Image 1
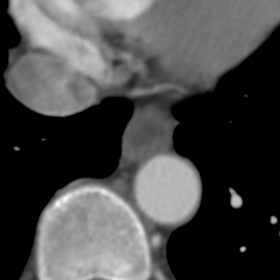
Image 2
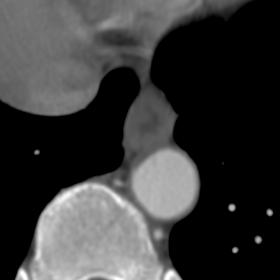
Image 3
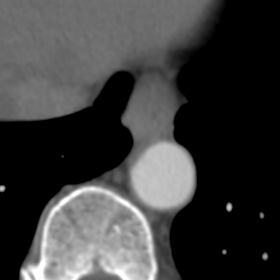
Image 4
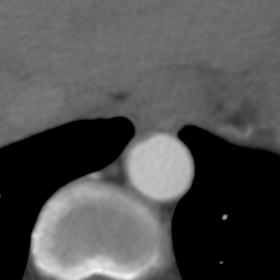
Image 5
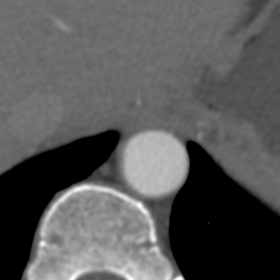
Axial CT angiography series of the aorta from top to bottom.
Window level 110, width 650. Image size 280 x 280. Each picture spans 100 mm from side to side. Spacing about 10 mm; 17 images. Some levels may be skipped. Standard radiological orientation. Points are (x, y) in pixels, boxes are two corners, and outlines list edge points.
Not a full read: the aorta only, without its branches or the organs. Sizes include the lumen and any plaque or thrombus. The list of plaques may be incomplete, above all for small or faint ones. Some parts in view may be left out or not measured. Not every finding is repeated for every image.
Image 1. Aorta outline (155, 158) (178, 160) (195, 179) (195, 202) (180, 219) (161, 221) (138, 203) (136, 185) (140, 171): unremarkable, 23 x 22 mm.
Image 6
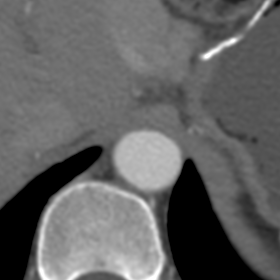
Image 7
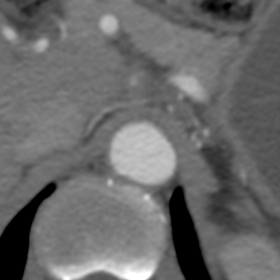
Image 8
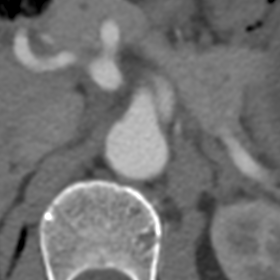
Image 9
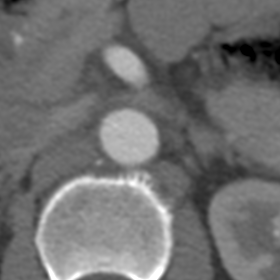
Image 8. Abdominal aorta outline (129, 113) (150, 113) (156, 119) (165, 145) (162, 165) (146, 176) (124, 174) (108, 156) (108, 136): normal, 23 x 21 mm.
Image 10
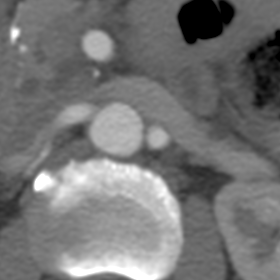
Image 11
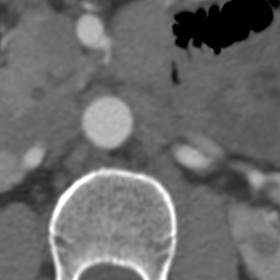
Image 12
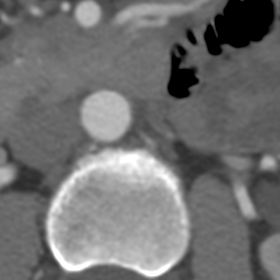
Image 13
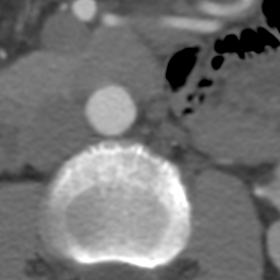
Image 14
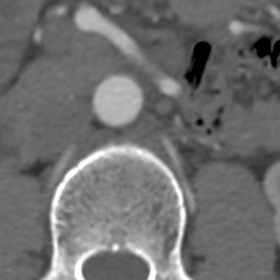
Image 11. Abdominal aorta outline (99, 100) (118, 100) (130, 115) (130, 130) (116, 144) (99, 144) (87, 133) (84, 115): unremarkable, about 16 mm across.
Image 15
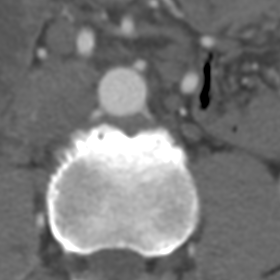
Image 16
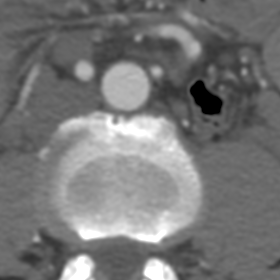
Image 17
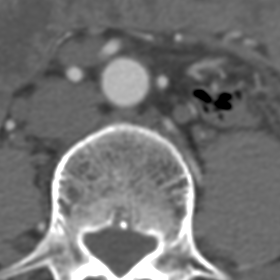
Image 16. Abdominal aorta outline (116, 66) (139, 68) (147, 80) (145, 98) (131, 108) (112, 104) (104, 92) (104, 78): normal, about 16 mm across.
Summary:
Normal aorta on these images.